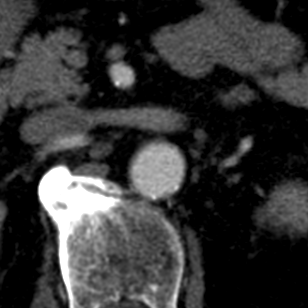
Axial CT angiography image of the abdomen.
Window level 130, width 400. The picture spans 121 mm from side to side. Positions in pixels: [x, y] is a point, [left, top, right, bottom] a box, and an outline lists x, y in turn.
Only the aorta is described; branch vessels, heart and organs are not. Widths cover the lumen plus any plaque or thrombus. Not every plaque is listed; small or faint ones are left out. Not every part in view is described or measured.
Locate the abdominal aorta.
Outline [149, 144, 167, 144, 183, 161, 180, 186, 158, 198, 142, 195, 135, 188, 131, 177, 133, 162].
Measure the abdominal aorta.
22 x 20 mm.
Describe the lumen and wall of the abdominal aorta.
Patent lumen: near 190 HU.
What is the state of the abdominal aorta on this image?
Single lumen, without aneurysm or stenosis.